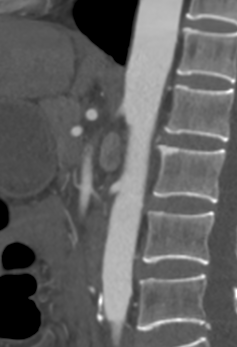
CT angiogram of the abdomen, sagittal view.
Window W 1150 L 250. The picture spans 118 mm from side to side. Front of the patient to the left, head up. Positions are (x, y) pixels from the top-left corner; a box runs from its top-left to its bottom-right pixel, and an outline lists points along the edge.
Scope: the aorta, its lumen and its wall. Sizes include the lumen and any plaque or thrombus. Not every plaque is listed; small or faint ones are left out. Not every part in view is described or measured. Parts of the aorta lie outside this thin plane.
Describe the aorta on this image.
Aorta from the descending thoracic part to the abdominal part outline (140, 0) (182, 0) (182, 3) (173, 58) (149, 140) (143, 205) (131, 269) (131, 294) (123, 322) (107, 322) (100, 312) (101, 274) (109, 218) (116, 197) (113, 186) (123, 174) (130, 135) (120, 105): no aneurysm, dissection or stenosis, up to about 22 mm wide on this picture.